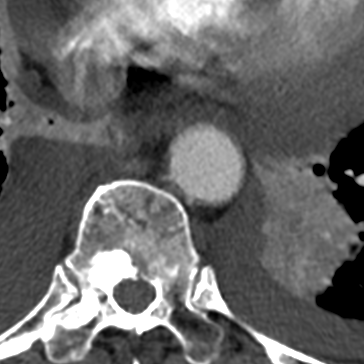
Transverse CT angiogram image through the chest.
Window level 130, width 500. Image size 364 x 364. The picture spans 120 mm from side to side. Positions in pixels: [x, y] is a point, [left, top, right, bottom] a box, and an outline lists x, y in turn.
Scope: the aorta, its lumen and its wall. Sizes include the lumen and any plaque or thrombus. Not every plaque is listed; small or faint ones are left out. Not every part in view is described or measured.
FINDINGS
Descending aorta outline [198, 128, 215, 128, 240, 155, 240, 179, 227, 198, 192, 198, 171, 177, 171, 147, 188, 130]: not aneurysmal, dissected or narrowed, measuring 25 by 22 mm.
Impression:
No aneurysm, dissection or stenosis here.